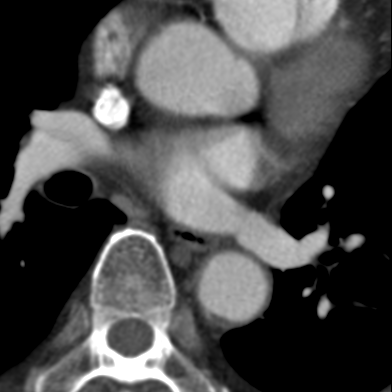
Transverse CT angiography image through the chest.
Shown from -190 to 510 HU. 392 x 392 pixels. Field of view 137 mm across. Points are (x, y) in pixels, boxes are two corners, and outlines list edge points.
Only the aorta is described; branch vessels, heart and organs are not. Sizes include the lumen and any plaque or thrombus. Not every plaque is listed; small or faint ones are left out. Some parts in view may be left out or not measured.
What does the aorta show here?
Proximal ascending aorta (140, 24)-(254, 114): no dissection or stenosis seen; the true width is hard to judge on this cut, short axis about 30 mm (oblique cut). Contrast-filled lumen: about 260 HU.
Descending thoracic aorta (198, 253)-(264, 323): not aneurysmal, dissected or narrowed, diameter about 24 mm.